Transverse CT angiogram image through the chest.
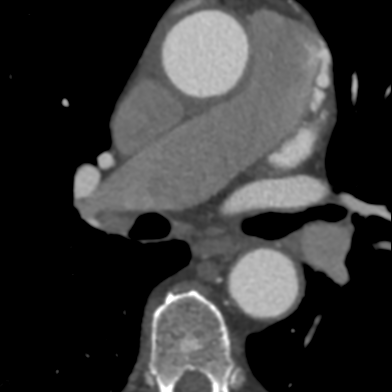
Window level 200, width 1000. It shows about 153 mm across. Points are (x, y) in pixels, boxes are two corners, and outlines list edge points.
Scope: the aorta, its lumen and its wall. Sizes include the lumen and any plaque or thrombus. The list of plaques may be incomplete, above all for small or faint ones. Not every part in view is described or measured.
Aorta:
Ascending aorta (162, 10)-(249, 96): not aneurysmal, dissected or narrowed, diameter about 34 mm.
Descending aorta (229, 247)-(302, 319): no aneurysm, dissection or stenosis, about 29 mm across. Patent lumen: near 420 HU.
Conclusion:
No aneurysm, dissection or stenosis here.